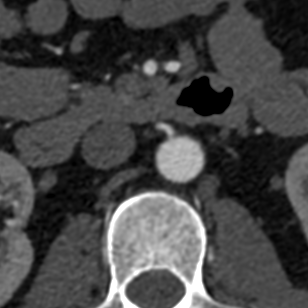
CT angiography of the abdomen, axial slice.
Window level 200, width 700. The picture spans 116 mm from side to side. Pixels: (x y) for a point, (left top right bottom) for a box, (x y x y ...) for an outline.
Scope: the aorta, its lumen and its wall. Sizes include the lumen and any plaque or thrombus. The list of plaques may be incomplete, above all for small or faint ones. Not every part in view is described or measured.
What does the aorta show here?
Abdominal aorta: outline (170 138 195 141 203 155 201 168 185 181 167 178 157 166 157 153)
- finding: no aneurysm, dissection or stenosis
- size: measuring 18 by 17 mm